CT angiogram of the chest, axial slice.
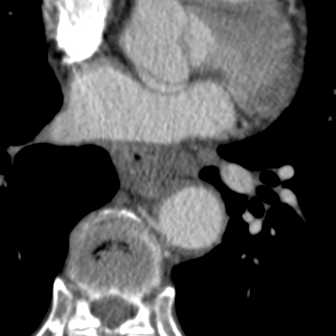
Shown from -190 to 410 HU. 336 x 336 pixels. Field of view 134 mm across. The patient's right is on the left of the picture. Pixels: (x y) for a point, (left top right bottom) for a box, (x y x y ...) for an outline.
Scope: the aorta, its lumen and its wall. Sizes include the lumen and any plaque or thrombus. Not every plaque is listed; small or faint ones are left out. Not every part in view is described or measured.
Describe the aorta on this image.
Descending aorta: outline (185 187 202 187 216 199 219 206 221 225 216 238 209 245 197 248 175 245 161 231 161 206)
- finding: not aneurysmal, dissected or narrowed
- size: 25 x 24 mm